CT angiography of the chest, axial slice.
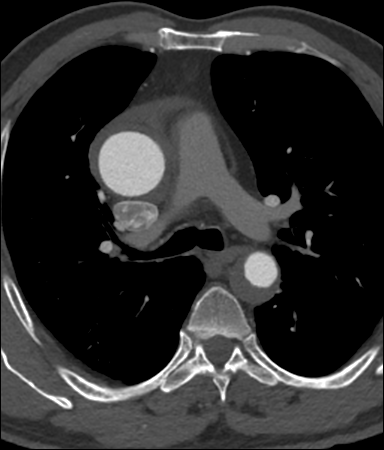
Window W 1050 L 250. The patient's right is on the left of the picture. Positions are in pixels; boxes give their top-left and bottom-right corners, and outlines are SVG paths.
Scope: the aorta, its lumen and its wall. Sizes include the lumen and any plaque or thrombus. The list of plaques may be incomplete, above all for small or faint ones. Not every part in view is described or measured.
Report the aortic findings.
Descending aorta: x1=231 y1=252 x2=278 y2=300
- finding: dissection
- true lumen: outline M255 252H261L271 257L275 264V278L266 287L252 284L245 275V262Z, on the left anterior side
- false lumen: outline M244 256L246 259L243 263V276L254 287L267 288L276 279L278 280L272 294L266 299H243L234 290L231 273L236 262Z, along the right posterior wall, about 50 HU